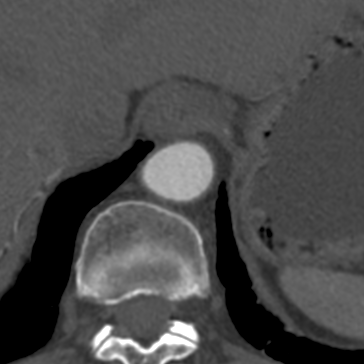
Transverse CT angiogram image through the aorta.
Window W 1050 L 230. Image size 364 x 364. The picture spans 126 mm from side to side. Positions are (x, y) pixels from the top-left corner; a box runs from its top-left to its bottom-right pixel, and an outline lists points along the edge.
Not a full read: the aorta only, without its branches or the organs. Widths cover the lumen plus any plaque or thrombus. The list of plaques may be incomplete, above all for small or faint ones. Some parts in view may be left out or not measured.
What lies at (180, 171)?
Lumen of the aorta.
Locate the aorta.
Outline (177, 144) (199, 146) (211, 164) (209, 181) (189, 199) (166, 197) (152, 189) (144, 179) (148, 162) (162, 150).
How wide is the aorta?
Measuring 24 by 19 mm.
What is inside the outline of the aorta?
Lumen: near 420 HU.
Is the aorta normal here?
No aneurysm, dissection or stenosis.